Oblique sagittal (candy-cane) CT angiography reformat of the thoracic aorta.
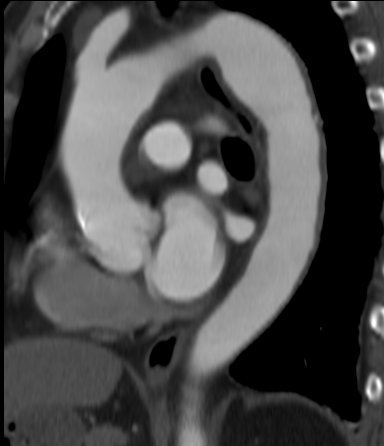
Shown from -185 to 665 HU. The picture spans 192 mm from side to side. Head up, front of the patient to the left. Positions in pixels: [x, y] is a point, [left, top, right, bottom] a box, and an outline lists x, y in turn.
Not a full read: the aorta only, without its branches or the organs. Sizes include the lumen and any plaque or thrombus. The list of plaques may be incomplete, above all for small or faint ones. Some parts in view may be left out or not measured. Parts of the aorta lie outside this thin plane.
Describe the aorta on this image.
Aorta from the ascending part to the descending thoracic part [61, 15, 324, 384]: mildly dilated in the descending part, up to about 34 mm wide on this picture. Non-calcified plaque or thrombus: outline [269, 191, 271, 192, 269, 216, 262, 230, 263, 213, 267, 205, 266, 195]; outline [320, 184, 323, 185, 324, 193, 323, 211, 320, 214, 320, 230, 315, 236, 314, 226]; [321, 172]. Wall calcification: [83, 224].